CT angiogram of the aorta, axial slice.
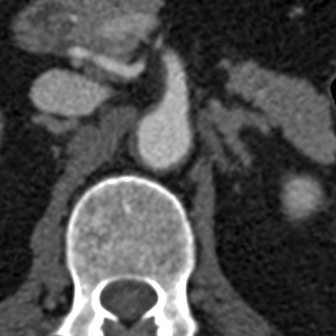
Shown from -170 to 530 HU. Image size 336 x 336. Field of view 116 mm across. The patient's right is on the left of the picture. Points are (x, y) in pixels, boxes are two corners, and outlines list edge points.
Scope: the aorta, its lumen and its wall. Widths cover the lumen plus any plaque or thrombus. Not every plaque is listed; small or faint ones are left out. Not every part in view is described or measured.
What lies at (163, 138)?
Contrast-filled lumen of the aorta.
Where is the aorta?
(131, 109)-(190, 172).
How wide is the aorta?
Measuring 23 by 19 mm.
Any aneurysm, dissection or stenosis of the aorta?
No aneurysm, dissection or stenosis.
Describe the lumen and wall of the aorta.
Contrast-filled lumen: about 300 HU.